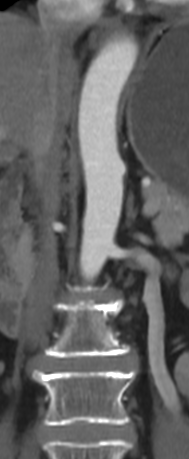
Coronal CT angiography reformat of the abdominal aorta.
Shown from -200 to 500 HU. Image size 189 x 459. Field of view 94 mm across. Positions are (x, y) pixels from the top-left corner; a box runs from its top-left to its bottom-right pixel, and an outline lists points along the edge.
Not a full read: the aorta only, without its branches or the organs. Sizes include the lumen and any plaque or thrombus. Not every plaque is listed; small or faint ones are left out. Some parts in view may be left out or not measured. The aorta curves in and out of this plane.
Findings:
Aorta from the descending thoracic part to the abdominal part outline (118, 36) (130, 36) (137, 47) (132, 69) (119, 95) (114, 115) (117, 152) (124, 165) (121, 204) (113, 233) (115, 246) (112, 254) (106, 258) (93, 278) (85, 278) (80, 260) (87, 192) (83, 163) (75, 145) (78, 141) (81, 91) (93, 61) (104, 46): not aneurysmal, dissected or narrowed, greatest width here about 20 mm.
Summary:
No aneurysm, dissection or stenosis here.